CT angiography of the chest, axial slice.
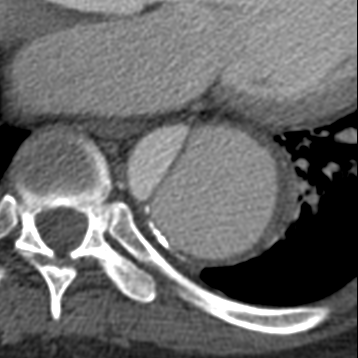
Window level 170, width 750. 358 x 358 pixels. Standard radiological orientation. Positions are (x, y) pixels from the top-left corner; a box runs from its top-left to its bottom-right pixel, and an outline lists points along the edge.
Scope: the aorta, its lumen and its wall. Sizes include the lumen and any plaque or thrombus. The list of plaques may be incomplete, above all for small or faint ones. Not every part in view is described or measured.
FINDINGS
Descending thoracic aorta (126, 123)-(277, 260): dissection. True lumen: outline (177, 123) (193, 131) (192, 142) (180, 149) (188, 150) (189, 154) (173, 179) (171, 189) (155, 214) (150, 215) (149, 200) (136, 200) (126, 186) (126, 165) (135, 145) (145, 135) (156, 128), on the right anterior side, about 280 HU. False lumen: outline (202, 126) (224, 128) (275, 161) (277, 193) (270, 221) (265, 225) (263, 235) (249, 249) (228, 258) (198, 258) (170, 247) (165, 236) (151, 223) (188, 159) (193, 135), on the left side, near 210 HU. Wall calcification: (147, 209), on the right side; (162, 240), on the right posterior side.
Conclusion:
Dissection of the descending thoracic aorta. Calcified plaque.